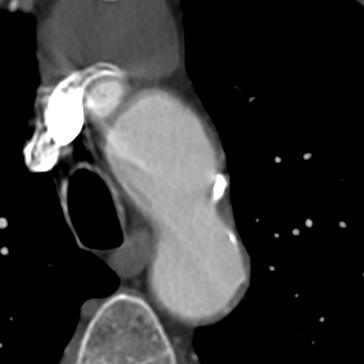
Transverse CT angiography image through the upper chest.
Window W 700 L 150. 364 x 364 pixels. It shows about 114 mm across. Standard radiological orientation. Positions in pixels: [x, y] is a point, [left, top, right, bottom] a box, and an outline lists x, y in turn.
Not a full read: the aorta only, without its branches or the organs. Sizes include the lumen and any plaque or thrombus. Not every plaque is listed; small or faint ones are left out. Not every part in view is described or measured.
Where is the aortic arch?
Outline [149, 95, 164, 95, 199, 123, 214, 169, 227, 177, 227, 192, 214, 207, 214, 216, 237, 234, 242, 279, 229, 299, 209, 314, 185, 316, 159, 296, 155, 262, 166, 226, 151, 200, 106, 151, 108, 130].
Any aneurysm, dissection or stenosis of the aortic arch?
No aneurysm, dissection or stenosis.
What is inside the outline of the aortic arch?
Contrast-filled lumen: about 270 HU. Wall calcification: [219, 186]; [232, 238].
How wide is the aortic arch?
Seen along its length, about 27 mm in width.